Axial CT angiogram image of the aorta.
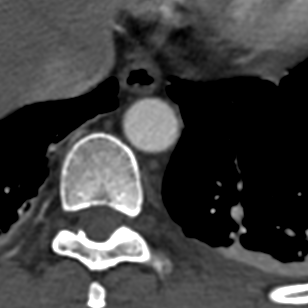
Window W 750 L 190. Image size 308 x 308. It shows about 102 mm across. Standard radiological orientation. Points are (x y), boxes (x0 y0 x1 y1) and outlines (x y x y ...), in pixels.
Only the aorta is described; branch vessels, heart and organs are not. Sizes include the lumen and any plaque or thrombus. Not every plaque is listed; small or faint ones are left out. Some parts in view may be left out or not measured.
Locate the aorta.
Outline (141 100 160 100 172 110 178 122 178 135 168 147 143 151 125 135 125 114).
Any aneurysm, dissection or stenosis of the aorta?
Single lumen, without aneurysm or stenosis.
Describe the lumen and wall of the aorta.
Contrast-filled lumen: about 310 HU.
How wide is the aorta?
Diameter about 18 mm.